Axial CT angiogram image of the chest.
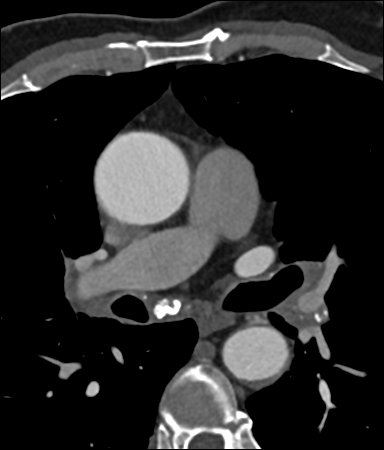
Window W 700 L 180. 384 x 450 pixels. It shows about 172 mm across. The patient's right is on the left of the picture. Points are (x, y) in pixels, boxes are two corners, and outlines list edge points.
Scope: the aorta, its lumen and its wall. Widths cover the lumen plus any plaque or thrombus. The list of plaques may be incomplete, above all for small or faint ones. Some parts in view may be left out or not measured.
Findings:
Ascending aorta (96, 132)-(186, 222): wider than usual, about 41 mm across.
Descending thoracic aorta (225, 327)-(285, 386): single lumen, without aneurysm or stenosis, measuring 27 by 26 mm. Contrast-filled lumen: about 300 HU. Non-calcified plaque or thrombus: outline (267, 377) (270, 377) (270, 380) (260, 386) (251, 386) (241, 381) (241, 378) (258, 380), along the posterior wall.
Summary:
Mild dilatation of the ascending aorta. Atherosclerosis, with non-calcified plaque or thrombus.